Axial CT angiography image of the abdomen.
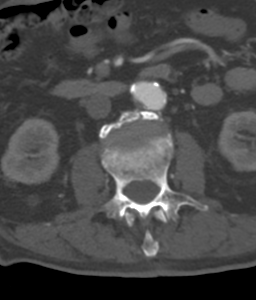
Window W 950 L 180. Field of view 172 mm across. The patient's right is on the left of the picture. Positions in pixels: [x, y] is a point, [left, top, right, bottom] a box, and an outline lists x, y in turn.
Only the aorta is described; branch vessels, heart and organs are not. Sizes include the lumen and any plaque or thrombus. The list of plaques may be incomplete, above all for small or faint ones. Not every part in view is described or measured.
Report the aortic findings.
Abdominal aorta: [131, 82, 166, 109]
- finding: no aneurysm, dissection or stenosis
- size: short axis about 17 mm (oblique cut)
- patent lumen: outline [139, 82, 152, 82, 154, 86, 163, 92, 166, 99, 163, 100, 164, 103, 160, 108, 152, 109, 150, 105, 144, 104, 134, 95, 137, 91], near 360 HU
- wall calcification: [133, 88], on the right anterior side; [156, 84], along the left anterior wall